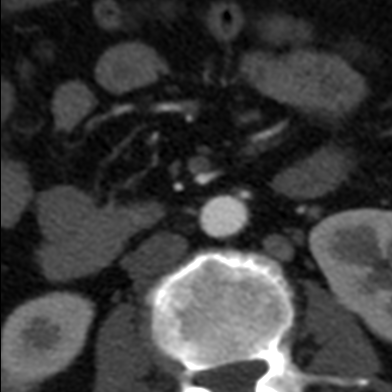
CT angiogram of the abdomen, axial slice.
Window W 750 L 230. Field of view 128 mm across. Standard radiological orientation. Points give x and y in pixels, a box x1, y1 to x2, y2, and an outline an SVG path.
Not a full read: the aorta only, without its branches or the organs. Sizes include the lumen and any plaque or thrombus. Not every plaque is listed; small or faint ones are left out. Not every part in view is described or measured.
FINDINGS
Abdominal aorta x1=201 y1=196 x2=245 y2=236: normal, measuring 15 by 13 mm. Lumen: about 370 HU.
Conclusion:
Normal aorta here.